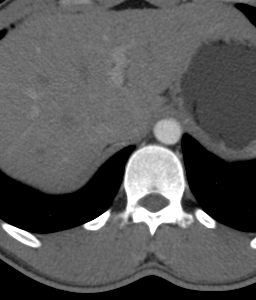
Transverse CT angiogram image through the aorta.
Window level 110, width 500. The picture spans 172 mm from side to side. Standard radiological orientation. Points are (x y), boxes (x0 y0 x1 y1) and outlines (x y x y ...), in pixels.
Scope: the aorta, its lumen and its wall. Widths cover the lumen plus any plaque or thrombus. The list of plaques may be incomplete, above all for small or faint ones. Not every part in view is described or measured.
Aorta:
Aorta (154 119 180 143): normal, diameter about 18 mm.
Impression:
Normal aorta here.